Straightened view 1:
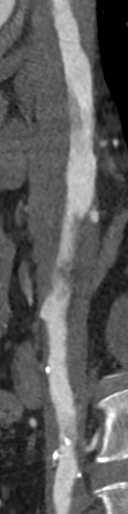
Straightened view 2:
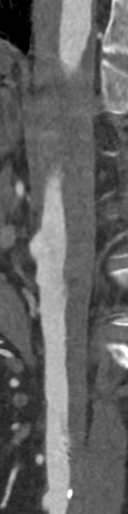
Straightened (curved planar) CT angiography reformats of the aorta in two planes at right angles.
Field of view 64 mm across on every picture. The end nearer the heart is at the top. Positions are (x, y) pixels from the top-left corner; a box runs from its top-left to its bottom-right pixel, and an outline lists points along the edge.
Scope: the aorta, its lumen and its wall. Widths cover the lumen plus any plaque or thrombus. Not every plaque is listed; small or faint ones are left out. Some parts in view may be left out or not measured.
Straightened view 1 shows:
Aorta from the descending thoracic part to the abdominal part (32, 0)-(97, 513): dissected, with a true and a false lumen, up to about 29 mm wide on this picture. True lumen: outline (57, 281) (64, 285) (60, 295) (67, 297) (62, 316) (66, 328) (63, 365) (75, 410) (75, 433) (71, 435) (60, 434) (48, 376) (52, 362) (49, 360) (48, 323) (41, 316) (42, 307) (48, 296) (54, 293); outline (63, 442) (67, 445) (70, 442) (73, 443) (73, 456) (76, 461) (74, 474) (76, 476) (71, 486) (69, 512) (55, 513) (53, 484) (59, 463) (58, 458) (61, 456) (58, 455) (57, 449); outline (52, 0) (68, 0) (78, 43) (88, 61) (90, 140) (95, 159) (93, 195) (83, 215) (73, 217) (72, 243) (62, 260) (70, 137) (82, 122) (65, 76). False lumen: outline (46, 382) (49, 384) (48, 392) (59, 424) (56, 442) (59, 447) (51, 446) (49, 450) (46, 449) (48, 446) (45, 441) (47, 438) (44, 414) (47, 402) (45, 400); outline (37, 0) (51, 0) (64, 76) (77, 105) (71, 111) (81, 122) (69, 137) (57, 260) (69, 259) (74, 217) (88, 208) (97, 233) (83, 321) (80, 465) (65, 365) (69, 295) (62, 295) (67, 288) (57, 278) (41, 303) (35, 273); outline (69, 0) (93, 0) (94, 42) (92, 44) (95, 49) (91, 62) (79, 43) (77, 23) (70, 9). Non-calcified plaque or thrombus: outline (50, 500) (53, 502) (54, 513) (47, 513) (46, 502); outline (78, 492) (86, 494) (87, 497) (84, 499) (90, 499) (90, 504) (83, 513) (69, 513) (72, 494). Wall calcification: (47, 369); (55, 455); (66, 441).
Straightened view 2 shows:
Aorta from the descending thoracic part to the abdominal part (29, 0)-(95, 513): dissected, with a true and a false lumen, greatest width here about 29 mm. True lumen: (48, 247); (75, 25). False lumen: (38, 223); (64, 121). Non-calcified plaque or thrombus: (74, 506). Wall calcification: (69, 493).
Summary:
Dissection of the descending thoracic aorta and abdominal aorta. Aortic wall calcification.